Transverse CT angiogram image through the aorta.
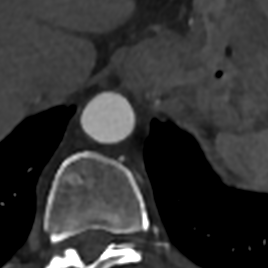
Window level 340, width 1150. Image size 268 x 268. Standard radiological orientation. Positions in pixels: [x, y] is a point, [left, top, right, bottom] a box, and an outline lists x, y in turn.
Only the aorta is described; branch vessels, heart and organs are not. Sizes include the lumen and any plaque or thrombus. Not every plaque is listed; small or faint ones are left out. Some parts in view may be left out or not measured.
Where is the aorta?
Outline [104, 94, 121, 96, 132, 112, 130, 131, 116, 141, 99, 141, 83, 127, 83, 112, 95, 98].
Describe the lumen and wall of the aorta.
Lumen: about 480 HU.
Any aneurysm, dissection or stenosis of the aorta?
Single lumen, without aneurysm or stenosis.